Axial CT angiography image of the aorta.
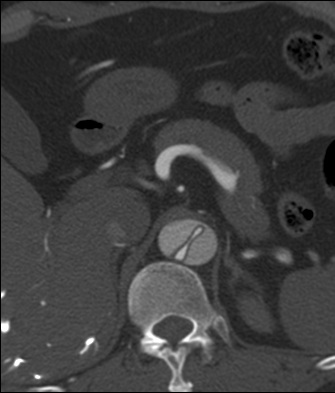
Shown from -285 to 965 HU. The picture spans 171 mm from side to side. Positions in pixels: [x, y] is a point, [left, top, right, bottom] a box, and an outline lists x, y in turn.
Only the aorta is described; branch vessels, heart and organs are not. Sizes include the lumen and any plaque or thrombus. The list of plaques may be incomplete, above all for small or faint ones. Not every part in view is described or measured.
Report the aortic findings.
[{"segment": "aorta", "location": "[159, 219, 216, 265]", "finding": "dissection", "size": "measuring 31 by 24 mm", "true lumen": "outline [197, 225, 203, 231, 185, 254, 187, 255, 185, 260, 176, 260, 174, 256, 177, 250, 190, 239, 189, 233], about 430 HU", "false lumen": "outline [182, 219, 194, 219, 199, 223, 173, 250, 173, 253, 167, 256, 159, 246, 160, 231, 169, 221], on the right anterior side; outline [204, 224, 215, 234, 215, 252, 202, 264, 185, 264, 184, 262, 189, 258, 190, 249, 204, 231], along the left posterior wall"}]